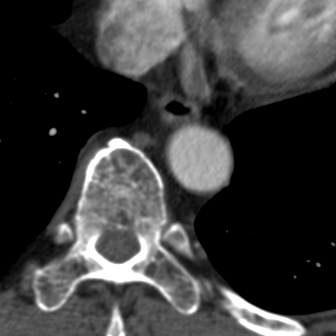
Axial CT angiography image of the chest.
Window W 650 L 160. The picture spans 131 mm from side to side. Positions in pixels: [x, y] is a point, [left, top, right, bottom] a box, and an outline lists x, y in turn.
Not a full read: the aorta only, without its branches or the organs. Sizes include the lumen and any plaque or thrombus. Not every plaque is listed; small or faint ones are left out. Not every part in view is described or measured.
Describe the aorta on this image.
Descending thoracic aorta [171, 128, 227, 187]: not aneurysmal, dissected or narrowed, 25 x 21 mm.